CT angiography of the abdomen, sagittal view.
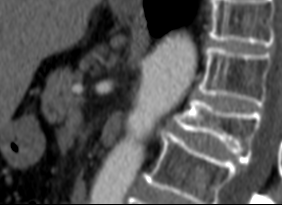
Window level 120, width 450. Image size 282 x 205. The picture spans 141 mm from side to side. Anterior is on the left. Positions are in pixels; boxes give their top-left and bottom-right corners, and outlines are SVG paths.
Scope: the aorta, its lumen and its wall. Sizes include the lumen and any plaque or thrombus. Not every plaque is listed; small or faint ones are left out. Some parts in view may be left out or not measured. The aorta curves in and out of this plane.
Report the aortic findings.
Aorta from the diaphragm to the abdominal part: outline M174 30L191 31L199 46L192 48L195 63L184 88L186 92L155 117L149 129L135 141L141 146V158L121 203H90L106 161L130 136L131 113L138 106L143 81V60L158 48L154 45L160 37Z
- finding: no aneurysm, dissection or stenosis
- size: up to about 23 mm wide on this picture
- non-calcified plaque or thrombus: (x=162, y=39); outline M174 30L190 31L198 45L193 46L187 37L168 36Z